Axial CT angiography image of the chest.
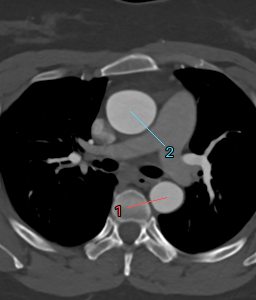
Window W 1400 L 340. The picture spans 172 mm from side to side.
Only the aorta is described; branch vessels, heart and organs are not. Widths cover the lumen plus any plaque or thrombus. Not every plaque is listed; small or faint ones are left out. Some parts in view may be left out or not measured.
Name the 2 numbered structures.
1. Lumen of the descending thoracic aorta.
2. Lumen of the ascending aorta.
No aneurysm, dissection or stenosis here.